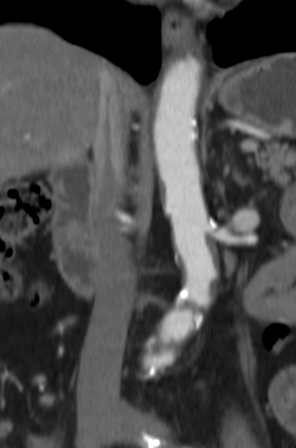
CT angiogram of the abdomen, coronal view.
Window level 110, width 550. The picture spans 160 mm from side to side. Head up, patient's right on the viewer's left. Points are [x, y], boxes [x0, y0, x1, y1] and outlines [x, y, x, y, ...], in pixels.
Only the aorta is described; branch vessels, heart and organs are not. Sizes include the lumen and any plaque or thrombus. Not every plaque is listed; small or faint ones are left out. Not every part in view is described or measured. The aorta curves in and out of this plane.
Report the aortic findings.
Aorta from the diaphragm to the abdominal part [145, 46, 220, 369]: not aneurysmal, dissected or narrowed, greatest width here about 24 mm. Lumen: outline [191, 59, 198, 70, 190, 135, 203, 208, 212, 229, 203, 237, 215, 271, 205, 304, 188, 297, 187, 269, 176, 245, 172, 217, 166, 212, 166, 185, 155, 142, 165, 79, 179, 62], near 250 HU. Non-calcified wall material: outline [160, 336, 166, 342, 169, 342, 171, 338, 174, 340, 184, 338, 185, 341, 176, 345, 178, 349, 174, 357, 170, 352, 164, 352, 158, 357, 154, 355, 148, 357, 146, 352, 151, 350, 149, 347, 159, 341, 158, 337]; outline [188, 46, 204, 47, 206, 53, 203, 60, 203, 74, 198, 74, 199, 65, 191, 57, 185, 62, 179, 61, 165, 74, 164, 70, 167, 68, 167, 63, 175, 57, 180, 49]; outline [206, 231, 213, 234, 215, 239, 213, 243, 216, 245, 217, 259, 220, 264, 219, 278, 216, 282, 217, 290, 211, 297, 208, 296, 208, 288, 216, 271, 205, 242, 204, 234]. Calcified plaque: [183, 294]; [212, 224].